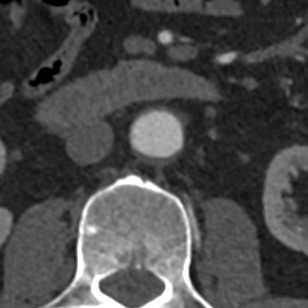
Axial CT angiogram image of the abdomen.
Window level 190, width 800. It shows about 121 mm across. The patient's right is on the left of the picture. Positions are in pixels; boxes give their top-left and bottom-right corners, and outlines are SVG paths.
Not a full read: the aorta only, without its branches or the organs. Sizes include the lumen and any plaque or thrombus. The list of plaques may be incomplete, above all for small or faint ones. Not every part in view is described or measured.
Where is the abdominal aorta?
x1=132 y1=112 x2=180 y2=162.
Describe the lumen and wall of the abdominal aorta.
Contrast-filled lumen: near 320 HU. Non-calcified plaque or thrombus: outline M135 148L156 156L170 155L177 149L179 153L168 162H149L141 159L134 152Z, on the posterior side.
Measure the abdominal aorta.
Diameter about 20 mm.
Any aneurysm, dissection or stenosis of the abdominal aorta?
Single lumen, without aneurysm or stenosis.